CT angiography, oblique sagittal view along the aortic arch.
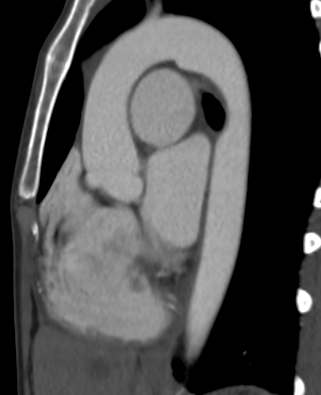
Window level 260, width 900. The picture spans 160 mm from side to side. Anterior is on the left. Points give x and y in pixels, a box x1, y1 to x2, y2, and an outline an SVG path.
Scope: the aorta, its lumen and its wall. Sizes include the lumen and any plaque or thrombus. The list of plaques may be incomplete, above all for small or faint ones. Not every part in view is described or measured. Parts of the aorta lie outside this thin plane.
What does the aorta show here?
Aorta from the ascending part to the descending thoracic part outline M151 14L190 18L217 31L240 61L248 94L237 247L195 352L189 347V308L203 252L215 145L229 120L224 94L203 72L171 59L154 62L140 72L126 101L128 129L147 175H87L83 160L84 113L95 72L114 43Z: normal, greatest width here about 26 mm.